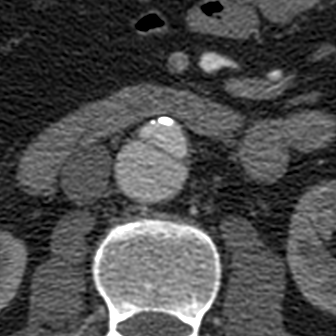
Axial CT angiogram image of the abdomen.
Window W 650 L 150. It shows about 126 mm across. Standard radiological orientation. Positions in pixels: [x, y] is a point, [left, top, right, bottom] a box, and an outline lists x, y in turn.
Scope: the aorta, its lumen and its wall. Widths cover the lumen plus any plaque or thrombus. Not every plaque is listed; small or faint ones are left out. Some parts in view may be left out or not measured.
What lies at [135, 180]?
False lumen of the abdominal aorta.
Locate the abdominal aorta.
Outline [152, 116, 172, 118, 186, 130, 190, 140, 188, 169, 185, 182, 172, 197, 162, 202, 139, 202, 129, 197, 116, 182, 114, 156, 132, 131].
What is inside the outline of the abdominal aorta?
True lumen: outline [148, 122, 157, 122, 169, 129, 179, 125, 185, 138, 186, 154, 175, 158, 161, 147, 149, 143, 147, 138, 140, 137, 141, 127], on the left anterior side, near 240 HU. False lumen: outline [133, 141, 151, 145, 154, 150, 167, 154, 186, 168, 185, 179, 180, 185, 167, 187, 173, 190, 167, 197, 157, 201, 139, 201, 138, 197, 131, 197, 122, 190, 116, 163, 121, 160, 119, 155, 122, 150, 126, 150, 126, 146], on the right posterior side, about 190 HU. Non-calcified wall material: [134, 136], on the right anterior side, near 30 HU. Wall calcification: [165, 120], on the anterior side.
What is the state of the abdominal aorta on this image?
Dissection, with two lumens.
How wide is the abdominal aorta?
Measuring 34 by 28 mm.